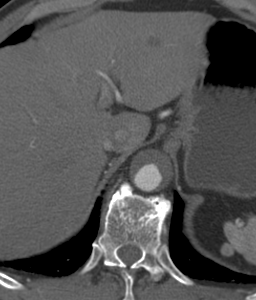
CT angiogram of the aorta, axial slice.
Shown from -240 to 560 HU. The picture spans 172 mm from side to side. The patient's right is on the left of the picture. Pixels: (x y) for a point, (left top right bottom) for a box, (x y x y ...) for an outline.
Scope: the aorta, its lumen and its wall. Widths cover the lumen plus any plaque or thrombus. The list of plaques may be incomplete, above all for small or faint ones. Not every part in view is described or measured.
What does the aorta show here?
Aorta: outline (143 149 157 149 163 151 171 160 173 178 166 186 159 190 139 189 132 183 129 176 129 167 132 158)
- finding: non-enhancing thickening of the wall that narrows the lumen
- size: about 29 mm across
- lumen: (148 178), on the right posterior side, 35% of the cross-section
- wall thickening: (158 158), around most of the circumference, about 40 HU